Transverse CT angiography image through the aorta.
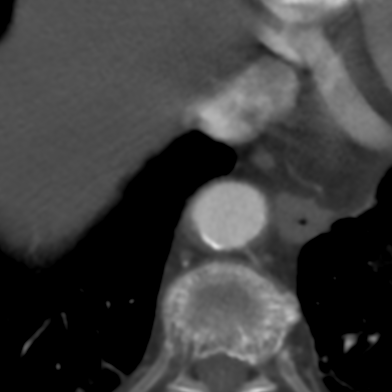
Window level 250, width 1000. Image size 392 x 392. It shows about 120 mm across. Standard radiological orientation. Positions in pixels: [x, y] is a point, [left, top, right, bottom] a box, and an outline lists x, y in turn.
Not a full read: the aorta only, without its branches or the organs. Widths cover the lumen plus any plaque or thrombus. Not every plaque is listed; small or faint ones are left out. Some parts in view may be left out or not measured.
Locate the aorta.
[183, 181, 270, 255].
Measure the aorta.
27 x 23 mm.
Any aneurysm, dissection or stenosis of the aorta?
Single lumen, without aneurysm or stenosis.
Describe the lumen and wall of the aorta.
Contrast-filled lumen: outline [219, 181, 240, 181, 265, 197, 267, 224, 247, 246, 230, 250, 224, 242, 217, 242, 192, 226, 188, 212, 194, 199]. Non-calcified wall material: outline [186, 212, 197, 238, 215, 252, 213, 255, 199, 250, 188, 239, 183, 228], along the right posterior wall. Wall calcification: [215, 245], along the right posterior wall.